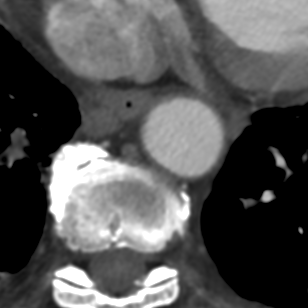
Transverse CT angiogram image through the aorta.
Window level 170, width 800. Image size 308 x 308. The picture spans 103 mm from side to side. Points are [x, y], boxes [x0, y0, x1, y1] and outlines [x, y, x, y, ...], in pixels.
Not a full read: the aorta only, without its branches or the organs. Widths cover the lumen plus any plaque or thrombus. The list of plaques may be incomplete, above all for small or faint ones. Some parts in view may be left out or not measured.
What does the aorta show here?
Aorta: [146, 101, 219, 172]
- finding: single lumen, without aneurysm or stenosis
- size: measuring 26 by 24 mm